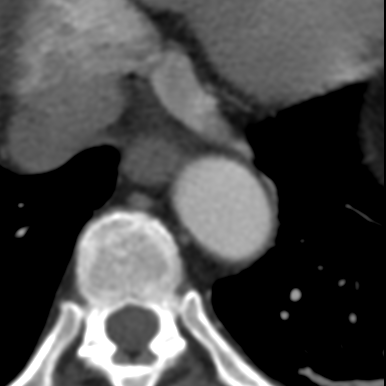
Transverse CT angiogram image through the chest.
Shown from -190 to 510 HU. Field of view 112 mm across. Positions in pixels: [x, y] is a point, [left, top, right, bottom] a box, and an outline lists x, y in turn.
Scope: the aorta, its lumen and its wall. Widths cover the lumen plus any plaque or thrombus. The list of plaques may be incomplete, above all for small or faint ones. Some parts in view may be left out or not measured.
Findings:
Descending aorta outline [203, 158, 222, 158, 243, 165, 263, 189, 270, 210, 270, 228, 263, 244, 249, 256, 220, 256, 181, 219, 176, 207, 176, 182, 189, 165]: no aneurysm, dissection or stenosis, about 25 mm wide, cut at a slant.
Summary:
No aneurysm, dissection or stenosis here.